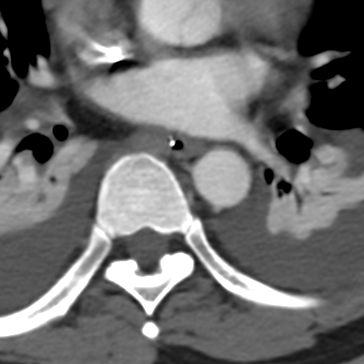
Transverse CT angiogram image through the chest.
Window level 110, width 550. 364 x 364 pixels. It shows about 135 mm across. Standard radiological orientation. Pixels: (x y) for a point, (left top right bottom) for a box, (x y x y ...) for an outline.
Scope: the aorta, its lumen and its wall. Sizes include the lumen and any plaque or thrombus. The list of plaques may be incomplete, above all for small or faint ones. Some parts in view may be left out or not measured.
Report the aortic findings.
Descending thoracic aorta (194 151 249 206): unremarkable, about 21 mm across. Patent lumen: about 230 HU.